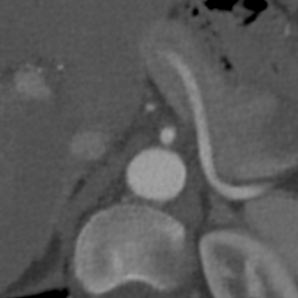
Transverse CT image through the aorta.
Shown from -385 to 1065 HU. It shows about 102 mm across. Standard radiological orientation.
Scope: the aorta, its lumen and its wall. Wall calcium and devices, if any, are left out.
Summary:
This is an arterial-phase CT angiogram. The aortic blood measures about 490 HU. No aneurysm or dissection.